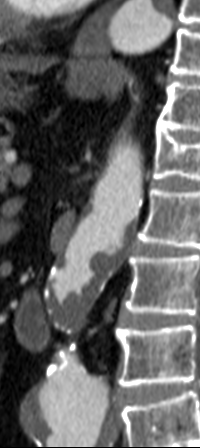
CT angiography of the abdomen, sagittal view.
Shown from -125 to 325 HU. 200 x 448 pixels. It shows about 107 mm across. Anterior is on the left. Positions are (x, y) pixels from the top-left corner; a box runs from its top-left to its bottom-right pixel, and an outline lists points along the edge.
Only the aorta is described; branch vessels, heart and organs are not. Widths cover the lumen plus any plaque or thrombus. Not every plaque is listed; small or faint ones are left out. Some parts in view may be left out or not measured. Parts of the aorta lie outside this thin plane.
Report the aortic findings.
Descending thoracic aorta (110, 0)-(176, 54): no aneurysm, dissection or stenosis, up to about 27 mm wide on this picture. Non-calcified plaque or thrombus: (162, 6), about 40 HU.
Abdominal aorta (95, 147)-(143, 216): no dissection or stenosis seen; the true width is hard to judge on this cut, only partly in this plane.
Abdominal aorta outline (95, 197) (133, 213) (139, 222) (134, 223) (133, 238) (125, 244) (131, 249) (125, 251) (125, 262) (105, 279) (83, 317) (84, 325) (72, 334) (63, 334) (48, 312) (45, 281) (60, 244) (66, 243) (67, 232) (78, 222) (88, 200): aneurysmal dilatation, greatest width here about 30 mm. Contrast-filled lumen: outline (95, 198) (128, 211) (134, 217) (124, 226) (120, 245) (115, 247) (114, 252) (109, 255) (104, 250) (98, 250) (89, 258) (92, 276) (81, 286) (80, 293) (69, 290) (59, 301) (53, 287) (56, 280) (53, 273) (65, 267) (70, 240) (81, 221) (93, 212) (92, 200), near 200 HU. Non-calcified plaque or thrombus: (63, 260); (74, 307); (88, 209).
Abdominal aorta (20, 343)-(120, 446): aneurysmal, up to about 40 mm wide on this picture. Contrast-filled lumen: outline (71, 355) (75, 355) (77, 363) (83, 366) (82, 371) (84, 373) (102, 383) (106, 389) (106, 402) (108, 404) (93, 446) (48, 446) (47, 439) (53, 432) (44, 417) (39, 393) (47, 384) (50, 375) (58, 367) (62, 368) (61, 361) (66, 362). Non-calcified plaque or thrombus: outline (44, 378) (47, 381) (38, 393) (38, 401) (43, 417) (52, 432) (46, 440) (43, 440) (36, 428) (32, 426) (28, 430) (20, 420) (21, 403) (24, 395); outline (104, 382) (112, 389) (111, 393) (115, 395) (113, 400) (118, 402) (119, 415) (116, 418) (120, 427) (116, 430) (117, 437) (109, 439) (109, 446) (96, 446) (95, 443) (109, 404).